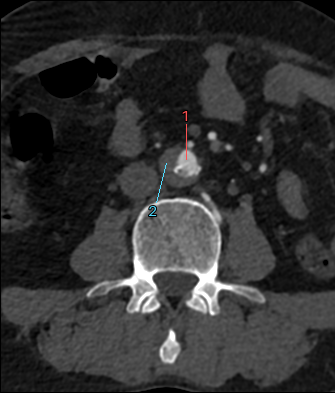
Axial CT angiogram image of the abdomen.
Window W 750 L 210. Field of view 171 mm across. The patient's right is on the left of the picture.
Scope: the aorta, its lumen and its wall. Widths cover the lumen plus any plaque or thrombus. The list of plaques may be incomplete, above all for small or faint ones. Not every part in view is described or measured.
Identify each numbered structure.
1. True lumen of the abdominal aorta.
2. False lumen of the abdominal aorta.
Dissection of the abdominal aorta.